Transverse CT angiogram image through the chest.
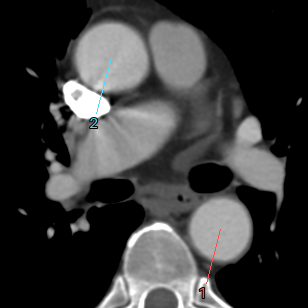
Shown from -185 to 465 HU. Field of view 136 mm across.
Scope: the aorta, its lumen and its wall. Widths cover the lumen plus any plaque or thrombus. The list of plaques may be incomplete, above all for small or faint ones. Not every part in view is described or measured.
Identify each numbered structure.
1. Contrast-filled lumen of the descending aorta.
2. Contrast-filled lumen of the ascending aorta.
No aneurysm, dissection or stenosis here.